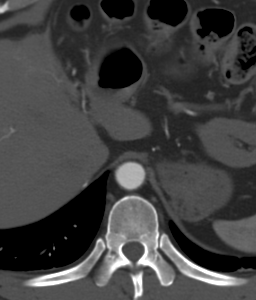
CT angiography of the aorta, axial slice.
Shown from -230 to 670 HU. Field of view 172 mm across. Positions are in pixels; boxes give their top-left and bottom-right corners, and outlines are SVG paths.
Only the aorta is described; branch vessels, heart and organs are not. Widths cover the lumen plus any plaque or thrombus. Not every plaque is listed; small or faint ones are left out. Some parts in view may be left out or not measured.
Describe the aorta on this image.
Aorta: x1=116 y1=162 x2=144 y2=188
- finding: no aneurysm, dissection or stenosis
- size: measuring 20 by 18 mm